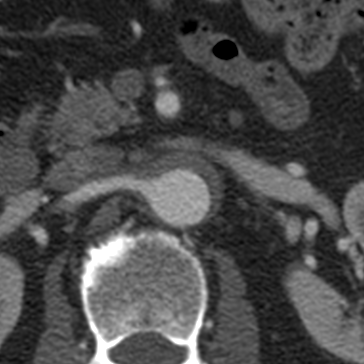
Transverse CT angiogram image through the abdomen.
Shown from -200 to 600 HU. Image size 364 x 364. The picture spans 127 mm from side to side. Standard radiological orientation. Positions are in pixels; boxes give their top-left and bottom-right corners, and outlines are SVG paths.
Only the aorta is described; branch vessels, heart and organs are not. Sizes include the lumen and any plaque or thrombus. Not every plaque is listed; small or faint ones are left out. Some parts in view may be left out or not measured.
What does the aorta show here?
Abdominal aorta outline M171 153L198 156L211 167L218 183V196L211 212L184 228L156 222L147 213L141 197L131 189L135 178L143 176L159 158Z: dissected, with a true and a false lumen, diameter about 28 mm. True lumen: outline M174 170H189L194 174L193 178H199L207 188L209 203L197 222L171 224L165 221L154 211L147 196L133 187L134 179L149 181Z, about 300 HU. False lumen: (x=183, y=162), along the left anterior wall, about 60 HU.